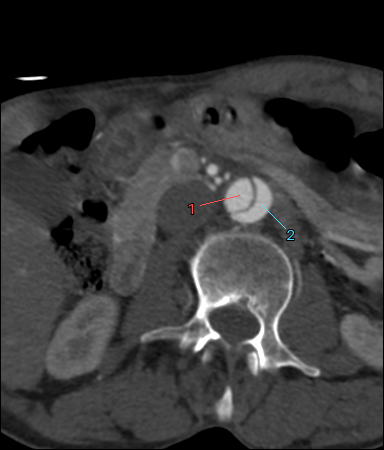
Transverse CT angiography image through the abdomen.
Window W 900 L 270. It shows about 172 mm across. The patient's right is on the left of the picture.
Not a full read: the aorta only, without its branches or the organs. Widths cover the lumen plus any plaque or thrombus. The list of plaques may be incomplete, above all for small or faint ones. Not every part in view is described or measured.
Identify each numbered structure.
1. True lumen of the abdominal aorta.
2. False lumen of the abdominal aorta.
Dissection of the abdominal aorta.